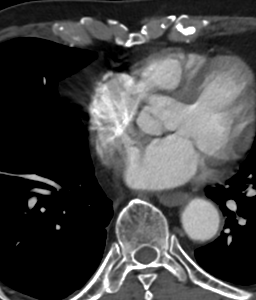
CT angiogram of the chest, axial slice.
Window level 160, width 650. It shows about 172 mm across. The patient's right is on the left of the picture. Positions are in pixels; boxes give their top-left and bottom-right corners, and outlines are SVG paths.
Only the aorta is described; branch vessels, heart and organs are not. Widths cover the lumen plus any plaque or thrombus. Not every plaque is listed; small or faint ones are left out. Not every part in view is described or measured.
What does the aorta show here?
Descending thoracic aorta x1=178 y1=198 x2=222 y2=242: not aneurysmal, dissected or narrowed, 30 x 30 mm. Contrast-filled lumen: outline M195 199L209 203L217 213L218 222L216 230L208 238L201 239L191 237L184 227L183 213L191 201Z. Non-calcified plaque or thrombus: outline M187 202L188 205L181 217L183 227L191 238L200 239V242H195L185 237L178 225L179 212Z, along the right wall; outline M206 199L215 203L222 215V225L219 232L208 241H205V239H208L216 232L219 218L217 211L205 200Z, on the left side.